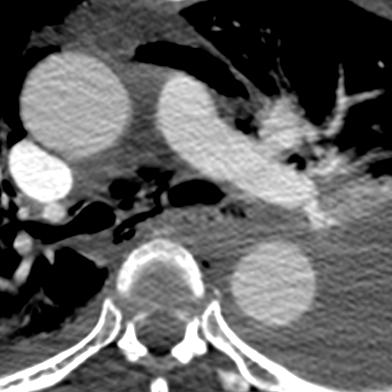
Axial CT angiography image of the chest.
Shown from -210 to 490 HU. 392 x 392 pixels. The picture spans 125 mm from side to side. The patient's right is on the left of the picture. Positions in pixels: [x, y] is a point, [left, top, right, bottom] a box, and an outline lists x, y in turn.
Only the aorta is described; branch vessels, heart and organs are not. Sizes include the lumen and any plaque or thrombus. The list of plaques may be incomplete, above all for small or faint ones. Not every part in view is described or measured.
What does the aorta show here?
Ascending aorta: [23, 53, 130, 157]
- finding: not aneurysmal, dissected or narrowed
- size: measuring 34 by 32 mm
- patent lumen: near 260 HU
Descending aorta: [231, 242, 314, 325]
- finding: no aneurysm, dissection or stenosis
- size: about 26 mm across